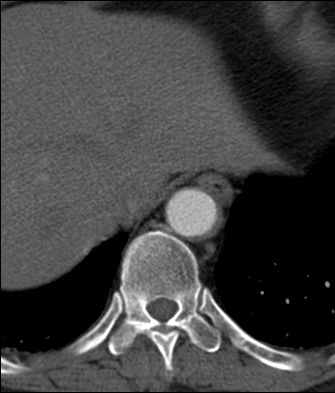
Axial CT angiography image of the chest.
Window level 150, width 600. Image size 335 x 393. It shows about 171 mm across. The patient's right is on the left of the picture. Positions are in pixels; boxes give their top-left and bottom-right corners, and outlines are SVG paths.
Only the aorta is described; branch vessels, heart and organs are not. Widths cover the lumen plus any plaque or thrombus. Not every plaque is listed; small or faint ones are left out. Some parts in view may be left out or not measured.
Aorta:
Descending aorta x1=168 y1=190 x2=215 y2=235: no aneurysm, dissection or stenosis, measuring 26 by 24 mm.
IMPRESSION
No aneurysm, dissection or stenosis here.